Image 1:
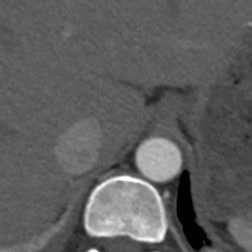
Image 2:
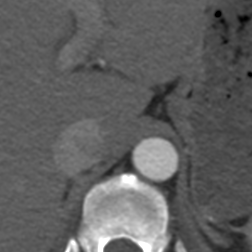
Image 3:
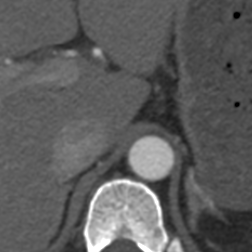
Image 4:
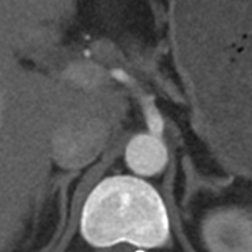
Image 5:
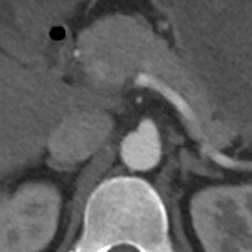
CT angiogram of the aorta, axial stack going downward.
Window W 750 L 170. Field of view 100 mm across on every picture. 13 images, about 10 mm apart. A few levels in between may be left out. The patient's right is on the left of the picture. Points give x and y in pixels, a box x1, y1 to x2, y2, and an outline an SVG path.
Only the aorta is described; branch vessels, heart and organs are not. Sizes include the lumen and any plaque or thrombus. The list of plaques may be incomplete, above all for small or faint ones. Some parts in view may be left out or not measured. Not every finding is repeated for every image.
Image 3. Aorta x1=129 y1=139 x2=174 y2=180: single lumen, without aneurysm or stenosis, measuring 18 by 17 mm.
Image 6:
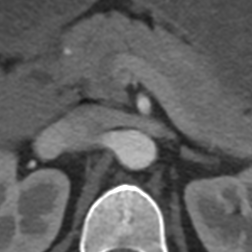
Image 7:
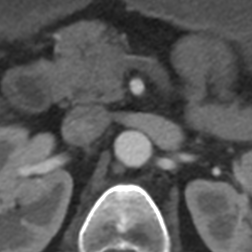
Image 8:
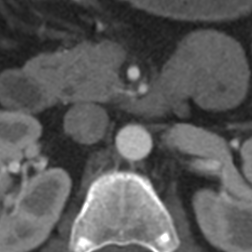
Image 8. Abdominal aorta x1=116 y1=125 x2=150 y2=160: no aneurysm, dissection or stenosis, 14 x 14 mm.
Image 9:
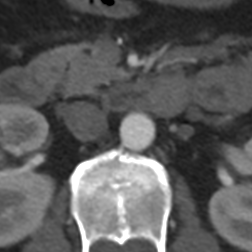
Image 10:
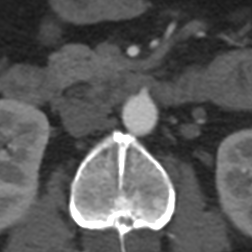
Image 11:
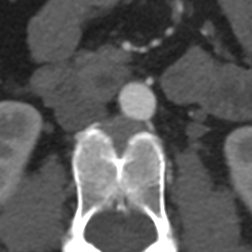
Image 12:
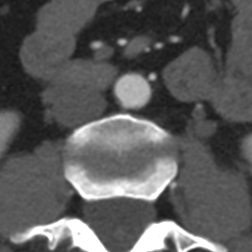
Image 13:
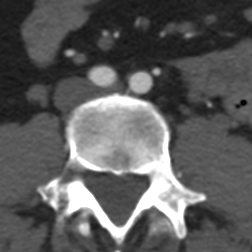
Image 12. Abdominal aorta x1=116 y1=75 x2=149 y2=107: no aneurysm, dissection or stenosis, diameter about 14 mm.
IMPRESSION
No aneurysm, dissection or stenosis on these images.